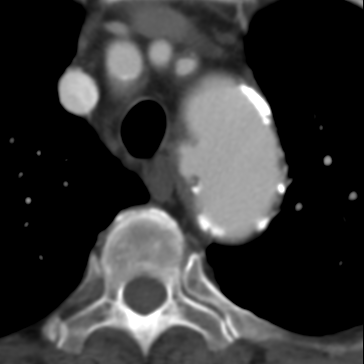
Transverse CT angiography image through the upper chest.
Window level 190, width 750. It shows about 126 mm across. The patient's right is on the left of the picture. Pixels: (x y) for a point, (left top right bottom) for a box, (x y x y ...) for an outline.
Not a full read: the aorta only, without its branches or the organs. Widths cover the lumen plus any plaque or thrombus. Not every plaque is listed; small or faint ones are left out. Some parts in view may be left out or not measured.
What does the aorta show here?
Aortic arch (181 81 286 240): not aneurysmal, dissected or narrowed, about 33 mm wide, cut at a slant. Wall calcification: (205 224), along the posterior wall; (259 102), on the left anterior side; (262 224), along the left posterior wall; (281 188), on the left posterior side.